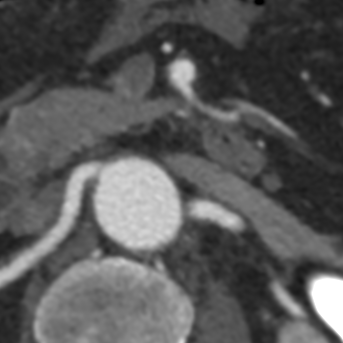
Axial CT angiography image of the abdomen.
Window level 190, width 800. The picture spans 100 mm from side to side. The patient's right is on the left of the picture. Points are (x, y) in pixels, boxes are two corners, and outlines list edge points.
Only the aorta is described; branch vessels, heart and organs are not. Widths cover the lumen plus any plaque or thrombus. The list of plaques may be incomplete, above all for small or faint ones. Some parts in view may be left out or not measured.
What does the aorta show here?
Abdominal aorta outline (118, 158) (153, 162) (168, 175) (177, 191) (181, 223) (177, 232) (155, 249) (128, 249) (116, 242) (95, 216) (95, 174) (105, 162): no aneurysm, dissection or stenosis, about 24 mm wide, cut at a slant.